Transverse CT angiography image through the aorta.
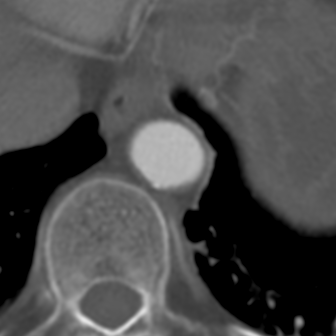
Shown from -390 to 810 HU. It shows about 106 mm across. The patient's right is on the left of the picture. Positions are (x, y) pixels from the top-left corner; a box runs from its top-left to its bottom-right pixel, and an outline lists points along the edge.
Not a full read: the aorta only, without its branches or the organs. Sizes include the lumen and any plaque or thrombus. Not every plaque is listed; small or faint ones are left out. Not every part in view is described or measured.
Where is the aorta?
(131, 120)-(204, 191).
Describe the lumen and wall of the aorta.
Lumen: about 460 HU.
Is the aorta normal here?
Single lumen, without aneurysm or stenosis.
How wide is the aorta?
About 23 mm across.